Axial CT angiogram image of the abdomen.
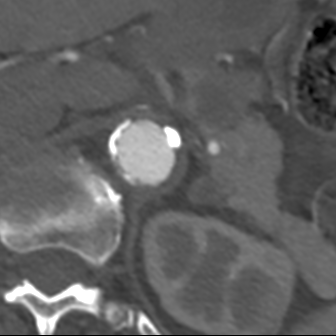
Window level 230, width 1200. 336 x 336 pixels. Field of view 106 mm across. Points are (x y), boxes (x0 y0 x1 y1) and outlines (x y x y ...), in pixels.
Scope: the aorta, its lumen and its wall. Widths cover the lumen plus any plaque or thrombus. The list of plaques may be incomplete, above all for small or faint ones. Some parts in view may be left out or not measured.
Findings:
Abdominal aorta (109 122 178 182): single lumen, without aneurysm or stenosis, 23 x 19 mm. Lumen: outline (141 122 160 125 161 135 174 154 169 171 156 182 132 179 117 164 119 141 124 132 131 124), about 520 HU. Calcified plaque: (112 146), along the right wall; (171 133), along the left anterior wall.
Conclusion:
No aneurysm, dissection or stenosis here. Atherosclerosis, with aortic wall calcification.